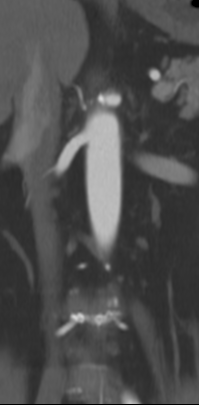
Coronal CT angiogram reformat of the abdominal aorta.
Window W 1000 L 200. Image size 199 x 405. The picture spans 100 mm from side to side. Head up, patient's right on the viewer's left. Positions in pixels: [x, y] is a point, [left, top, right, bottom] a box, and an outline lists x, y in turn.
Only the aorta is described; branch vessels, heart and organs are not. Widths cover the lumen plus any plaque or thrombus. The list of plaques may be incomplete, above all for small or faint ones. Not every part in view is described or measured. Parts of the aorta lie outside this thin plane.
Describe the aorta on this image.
Abdominal aorta [85, 110, 120, 247]: not aneurysmal, dissected or narrowed, cut off-center by this plane.